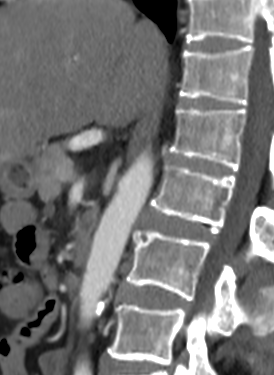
Sagittal CT angiogram reformat of the abdominal aorta.
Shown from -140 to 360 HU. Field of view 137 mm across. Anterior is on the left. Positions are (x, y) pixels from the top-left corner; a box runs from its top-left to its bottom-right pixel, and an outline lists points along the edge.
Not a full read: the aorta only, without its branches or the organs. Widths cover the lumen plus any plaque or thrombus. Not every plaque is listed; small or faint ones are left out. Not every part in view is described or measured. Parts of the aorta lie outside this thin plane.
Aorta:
Abdominal aorta outline (141, 153) (149, 153) (152, 156) (152, 176) (148, 191) (125, 241) (109, 297) (106, 298) (101, 314) (93, 322) (87, 322) (83, 309) (82, 290) (95, 238) (105, 213) (118, 192) (123, 176): no aneurysm, dissection or stenosis, up to about 15 mm wide on this picture. Non-calcified wall material: (106, 293). Wall calcification: (101, 305).
Summary:
No aneurysm, dissection or stenosis here. Atherosclerosis, with calcified and non-calcified wall material.